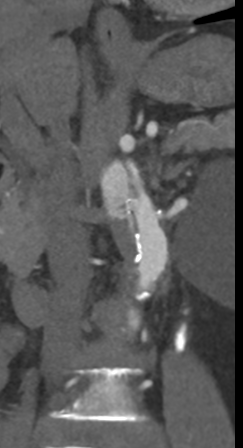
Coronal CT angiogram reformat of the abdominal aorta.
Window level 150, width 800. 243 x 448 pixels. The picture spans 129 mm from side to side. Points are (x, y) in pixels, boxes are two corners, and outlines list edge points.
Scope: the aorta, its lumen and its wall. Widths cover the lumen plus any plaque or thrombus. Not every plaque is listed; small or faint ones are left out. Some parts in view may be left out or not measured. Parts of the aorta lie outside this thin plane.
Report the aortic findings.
Abdominal aorta outline (114, 162) (137, 169) (139, 183) (127, 185) (139, 186) (161, 212) (157, 224) (169, 252) (152, 295) (132, 298) (144, 306) (133, 315) (136, 326) (119, 333) (123, 339) (106, 331) (93, 313) (100, 302) (120, 295) (124, 285) (126, 262) (108, 219) (120, 218) (110, 213) (103, 189) (104, 174): part of a dissection that this cut does not show well, only partly in this plane. True lumen: outline (141, 193) (148, 198) (153, 210) (159, 214) (157, 224) (165, 237) (166, 251) (164, 268) (149, 283) (147, 288) (140, 287) (141, 273) (138, 269) (138, 262) (142, 257) (142, 246) (138, 240) (139, 228) (135, 213) (137, 211) (132, 208) (136, 202) (144, 201) (138, 199). False lumen: outline (114, 162) (119, 162) (123, 168) (127, 179) (126, 196) (131, 202) (127, 205) (124, 198) (114, 196) (112, 203) (116, 205) (117, 215) (110, 213) (114, 210) (103, 189) (104, 174), near 270 HU. Non-calcified wall material: outline (111, 219) (131, 225) (135, 219) (138, 228) (132, 232) (137, 253) (131, 257) (140, 273) (140, 290) (131, 301) (138, 312) (130, 312) (129, 330) (119, 325) (122, 338) (106, 331) (93, 313) (121, 294) (124, 271) (132, 278) (111, 234). Wall calcification: (136, 236); (138, 257); (145, 294); (159, 212).